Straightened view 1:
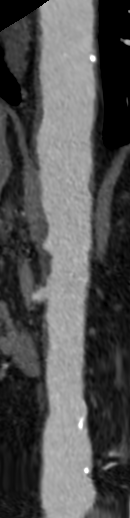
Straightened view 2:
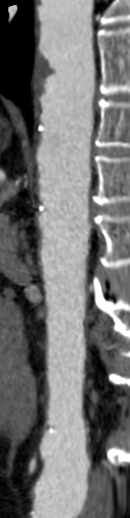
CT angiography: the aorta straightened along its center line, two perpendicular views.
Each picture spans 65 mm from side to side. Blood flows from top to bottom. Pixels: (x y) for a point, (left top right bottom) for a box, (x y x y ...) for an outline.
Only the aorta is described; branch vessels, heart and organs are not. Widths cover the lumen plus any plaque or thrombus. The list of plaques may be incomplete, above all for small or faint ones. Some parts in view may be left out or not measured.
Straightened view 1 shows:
Aorta from the descending thoracic part to the abdominal part (32 0 96 517): no aneurysm, dissection or stenosis, greatest width here about 29 mm. Non-calcified plaque or thrombus: (39 117); (42 220); (45 255). Wall calcification: (80 424); (86 470); (92 58).
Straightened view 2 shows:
Aorta from the descending thoracic part to the abdominal part (33 0 94 517): no aneurysm, dissection or stenosis, greatest width here about 30 mm. Non-calcified plaque or thrombus: (38 122); (42 69). Wall calcification: (40 128); (41 208); (51 431).
Summary:
No aneurysm, dissection or stenosis here. Atherosclerosis, with calcified and non-calcified wall material.